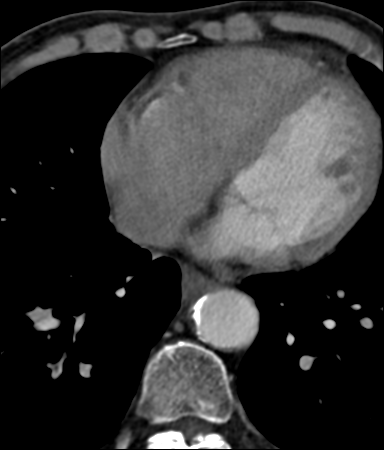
Axial CT angiogram image of the chest.
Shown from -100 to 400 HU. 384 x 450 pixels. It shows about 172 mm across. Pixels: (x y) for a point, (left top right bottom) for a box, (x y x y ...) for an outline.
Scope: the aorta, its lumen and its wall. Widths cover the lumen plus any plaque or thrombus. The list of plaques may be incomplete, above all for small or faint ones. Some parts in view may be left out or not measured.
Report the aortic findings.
Descending thoracic aorta outline (218 291 233 291 245 296 257 309 257 330 246 344 219 347 204 342 195 332 191 307 203 294): single lumen, without aneurysm or stenosis, about 28 mm across. Lumen: about 220 HU. Wall calcification: (196 314), along the right wall.